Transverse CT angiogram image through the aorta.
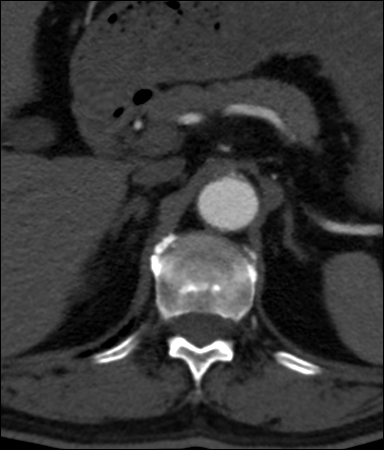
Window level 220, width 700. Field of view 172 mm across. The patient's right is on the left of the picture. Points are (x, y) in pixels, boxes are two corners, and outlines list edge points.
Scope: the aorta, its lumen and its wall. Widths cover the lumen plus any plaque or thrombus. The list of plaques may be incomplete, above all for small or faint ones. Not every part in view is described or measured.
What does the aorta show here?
[{"segment": "aorta", "location": "(200, 168)-(257, 228)", "finding": "no aneurysm, dissection or stenosis", "size": "diameter about 26 mm", "lumen": "about 340 HU"}]